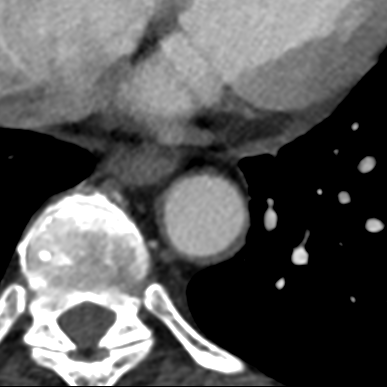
CT angiogram of the chest, axial slice.
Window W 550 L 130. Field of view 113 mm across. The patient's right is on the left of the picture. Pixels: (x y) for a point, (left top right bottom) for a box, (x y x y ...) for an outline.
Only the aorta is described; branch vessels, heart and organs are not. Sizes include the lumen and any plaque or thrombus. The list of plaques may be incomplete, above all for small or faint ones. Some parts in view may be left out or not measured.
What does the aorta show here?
Descending aorta (159 171 248 260): no aneurysm, dissection or stenosis, diameter about 26 mm. Contrast-filled lumen: (203 216), near 220 HU. Non-calcified wall material: outline (242 202 248 213 246 231 229 253 215 257 217 249 240 229), on the left posterior side.